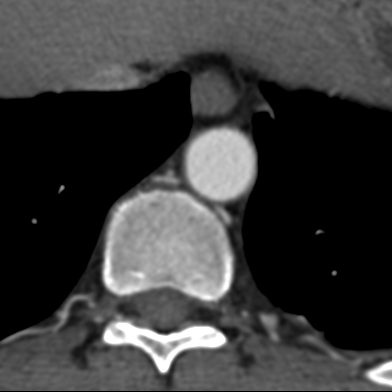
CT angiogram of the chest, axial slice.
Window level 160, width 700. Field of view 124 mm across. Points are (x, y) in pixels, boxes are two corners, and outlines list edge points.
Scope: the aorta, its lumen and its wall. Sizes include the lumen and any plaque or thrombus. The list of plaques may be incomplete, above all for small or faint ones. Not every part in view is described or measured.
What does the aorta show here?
Descending aorta: (186, 129)-(254, 200)
- finding: no aneurysm, dissection or stenosis
- size: measuring 23 by 22 mm